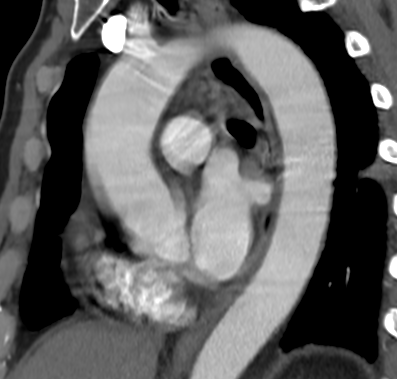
CT angiography, oblique sagittal view along the aortic arch.
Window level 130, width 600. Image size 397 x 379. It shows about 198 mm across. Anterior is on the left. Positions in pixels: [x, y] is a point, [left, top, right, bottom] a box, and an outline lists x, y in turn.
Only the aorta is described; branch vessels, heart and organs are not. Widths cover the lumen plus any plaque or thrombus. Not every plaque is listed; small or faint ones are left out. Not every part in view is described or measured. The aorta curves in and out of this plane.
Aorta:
Ascending aorta outline [143, 29, 149, 30, 158, 46, 184, 41, 199, 47, 199, 56, 167, 97, 148, 143, 148, 156, 163, 183, 93, 183, 89, 179, 91, 174, 86, 157, 86, 131, 91, 111, 109, 72, 123, 58, 130, 31]: single lumen, without dissection or stenosis; this cut does not show the true width, greatest width here about 32 mm.
Aorta from the arch to the diaphragm outline [238, 26, 279, 36, 310, 65, 330, 118, 332, 173, 314, 262, 286, 315, 234, 378, 192, 378, 208, 339, 263, 264, 284, 195, 283, 138, 270, 97, 238, 52, 219, 40, 221, 32]: not aneurysmal, dissected or narrowed, up to about 26 mm wide on this picture.
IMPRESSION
No dissection or stenosis here.